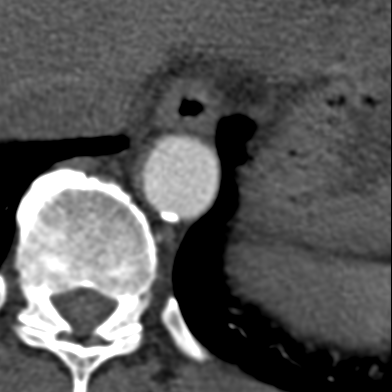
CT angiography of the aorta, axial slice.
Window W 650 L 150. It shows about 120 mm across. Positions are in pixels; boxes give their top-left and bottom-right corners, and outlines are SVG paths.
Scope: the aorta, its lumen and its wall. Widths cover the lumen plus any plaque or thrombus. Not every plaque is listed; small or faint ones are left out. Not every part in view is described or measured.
FINDINGS
Aorta x1=133 y1=138 x2=216 y2=220: single lumen, without aneurysm or stenosis, about 26 mm across. Non-calcified plaque or thrombus: (x=144, y=157), on the right anterior side, about 60 HU. Calcified plaque: (x=169, y=216), along the posterior wall.
Conclusion:
No aneurysm, dissection or stenosis here. Calcified and non-calcified wall material.